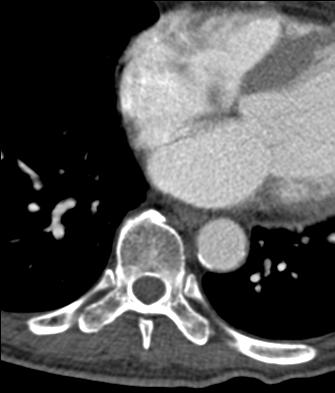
Axial CT angiography image of the chest.
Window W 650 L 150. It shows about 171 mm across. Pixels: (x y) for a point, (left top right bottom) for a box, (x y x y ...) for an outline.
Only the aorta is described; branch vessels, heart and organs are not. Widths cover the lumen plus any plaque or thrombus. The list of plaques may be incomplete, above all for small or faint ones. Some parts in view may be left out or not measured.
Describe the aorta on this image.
Descending aorta outline (219 219 232 221 241 229 244 235 245 257 240 264 232 268 208 269 199 261 195 249 195 237 206 224): not aneurysmal, dissected or narrowed, diameter about 26 mm. Wall calcification: (202 260), along the right posterior wall.